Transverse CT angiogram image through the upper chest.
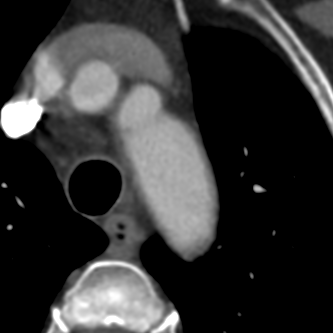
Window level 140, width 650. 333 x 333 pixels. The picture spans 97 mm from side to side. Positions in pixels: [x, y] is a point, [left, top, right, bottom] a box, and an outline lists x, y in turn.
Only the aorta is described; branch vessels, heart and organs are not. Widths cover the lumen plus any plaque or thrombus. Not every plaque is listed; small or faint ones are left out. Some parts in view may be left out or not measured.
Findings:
Aortic arch [119, 87, 212, 247]: no aneurysm, dissection or stenosis, cut lengthwise, about 19 mm wide.
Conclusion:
No aneurysm, dissection or stenosis here.